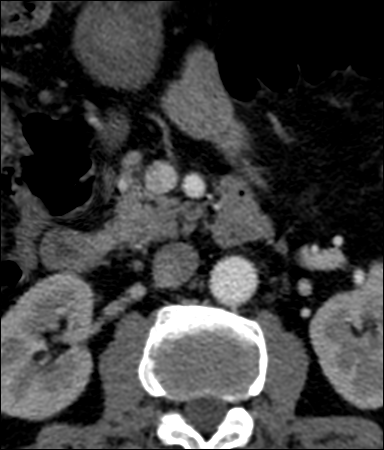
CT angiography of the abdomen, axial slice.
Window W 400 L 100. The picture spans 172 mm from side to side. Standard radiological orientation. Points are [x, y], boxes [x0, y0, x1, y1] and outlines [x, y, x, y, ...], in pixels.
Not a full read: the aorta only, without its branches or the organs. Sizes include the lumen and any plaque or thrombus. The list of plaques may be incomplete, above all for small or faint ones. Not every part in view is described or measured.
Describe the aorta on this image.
Abdominal aorta [210, 257, 255, 305]: single lumen, without aneurysm or stenosis, diameter about 21 mm.